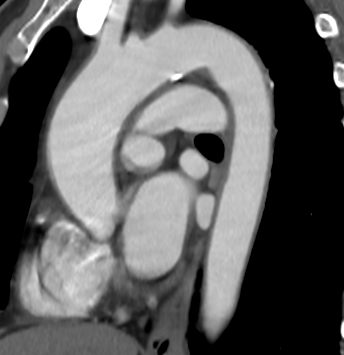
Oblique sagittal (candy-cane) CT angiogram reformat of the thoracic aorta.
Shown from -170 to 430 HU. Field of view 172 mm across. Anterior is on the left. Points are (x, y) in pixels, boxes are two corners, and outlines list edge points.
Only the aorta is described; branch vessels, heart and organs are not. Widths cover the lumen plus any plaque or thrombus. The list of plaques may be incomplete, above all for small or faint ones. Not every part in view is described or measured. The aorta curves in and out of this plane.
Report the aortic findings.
Aorta from the ascending part to the descending thoracic part: outline (191, 27) (236, 39) (256, 53) (272, 80) (266, 199) (230, 305) (214, 323) (205, 262) (229, 158) (232, 100) (210, 66) (161, 81) (132, 104) (110, 154) (123, 196) (60, 196) (43, 161) (52, 158) (52, 117) (99, 47)
- finding: single lumen, without aneurysm or stenosis
- size: greatest width here about 32 mm
- non-calcified plaque or thrombus: (264, 194); outline (249, 49) (256, 53) (262, 63) (266, 78) (269, 80) (269, 87) (272, 90) (271, 107) (267, 103) (260, 71); outline (270, 129) (273, 131) (273, 137) (272, 152) (269, 154) (268, 133)
- wall calcification: (177, 76)